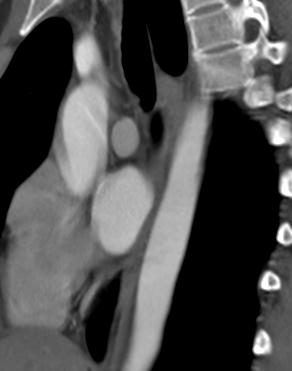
Oblique sagittal (candy-cane) CT angiogram reformat of the thoracic aorta.
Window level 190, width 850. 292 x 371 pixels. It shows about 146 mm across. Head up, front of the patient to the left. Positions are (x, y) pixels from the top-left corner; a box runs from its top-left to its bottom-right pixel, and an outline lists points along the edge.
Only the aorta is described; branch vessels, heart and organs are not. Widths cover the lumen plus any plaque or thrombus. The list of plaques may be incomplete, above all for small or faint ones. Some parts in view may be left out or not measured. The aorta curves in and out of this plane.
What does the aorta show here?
Ascending aorta (60, 79)-(106, 193): unremarkable, greatest width here about 21 mm.
Aorta from the descending thoracic part to the diaphragm outline (195, 106) (206, 110) (204, 114) (206, 125) (196, 172) (196, 191) (188, 235) (172, 284) (153, 357) (149, 360) (149, 365) (145, 370) (126, 370) (134, 338) (138, 282) (145, 252) (168, 185) (177, 142) (184, 130) (188, 114) (191, 114) (191, 107) (193, 109): normal, up to about 18 mm wide on this picture.